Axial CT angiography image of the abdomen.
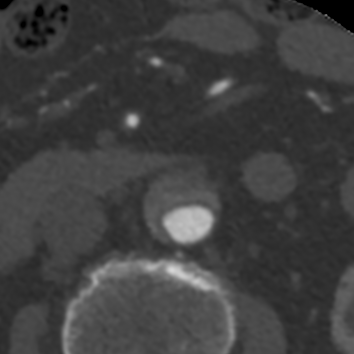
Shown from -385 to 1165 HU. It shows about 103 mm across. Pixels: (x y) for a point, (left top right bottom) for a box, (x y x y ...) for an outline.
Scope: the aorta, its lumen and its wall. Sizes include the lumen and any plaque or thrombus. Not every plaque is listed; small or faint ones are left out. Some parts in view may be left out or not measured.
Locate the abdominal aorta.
(144 168 216 243).
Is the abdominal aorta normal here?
Dissected, with a true and a false lumen.
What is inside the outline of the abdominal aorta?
True lumen: (188 224), along the left posterior wall. False lumen: (177 187), on the right anterior side, near 120 HU.
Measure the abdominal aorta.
23 x 21 mm.